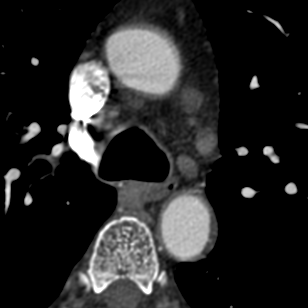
CT angiogram of the chest, axial slice.
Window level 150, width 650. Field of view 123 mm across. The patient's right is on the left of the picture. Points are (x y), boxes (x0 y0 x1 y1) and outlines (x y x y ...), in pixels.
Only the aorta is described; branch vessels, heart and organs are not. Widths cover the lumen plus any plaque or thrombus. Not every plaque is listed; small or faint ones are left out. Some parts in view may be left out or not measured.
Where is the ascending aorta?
(107 30 176 91).
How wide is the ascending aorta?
About 23 mm wide, cut at a slant.
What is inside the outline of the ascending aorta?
Contrast-filled lumen: near 280 HU.
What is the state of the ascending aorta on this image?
Not aneurysmal, dissected or narrowed.
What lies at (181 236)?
Contrast-filled lumen of the descending thoracic aorta.
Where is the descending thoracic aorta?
(162 196 208 257).
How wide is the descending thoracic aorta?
Short axis about 19 mm (oblique cut).
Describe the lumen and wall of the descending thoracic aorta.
Contrast-filled lumen: about 300 HU.
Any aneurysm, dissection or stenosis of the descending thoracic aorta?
No aneurysm, dissection or stenosis.